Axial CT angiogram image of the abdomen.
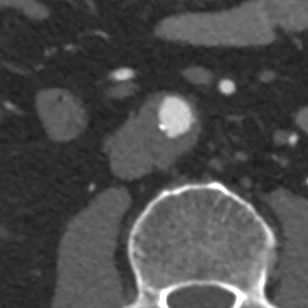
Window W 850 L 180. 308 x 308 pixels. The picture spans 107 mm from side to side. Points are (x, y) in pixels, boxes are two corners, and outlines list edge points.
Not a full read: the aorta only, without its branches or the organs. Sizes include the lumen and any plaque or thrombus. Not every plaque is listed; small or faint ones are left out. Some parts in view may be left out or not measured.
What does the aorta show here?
Abdominal aorta (138, 94)-(200, 157): non-enhancing wall thickening beside a narrowed lumen, about 22 mm across. Lumen: outline (167, 96) (183, 100) (191, 112) (189, 128) (175, 136) (168, 135) (170, 123) (159, 120) (159, 108), on the left anterior side, taking 30% of the vessel's area, near 430 HU. Wall thickening: (156, 143). Calcified plaque: (162, 126).